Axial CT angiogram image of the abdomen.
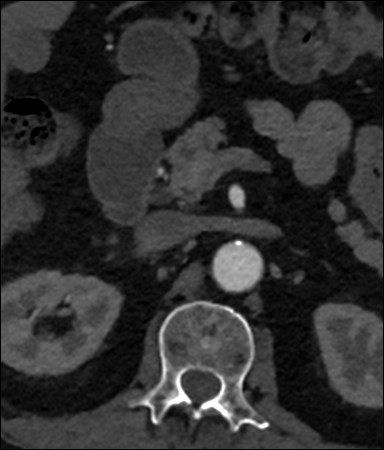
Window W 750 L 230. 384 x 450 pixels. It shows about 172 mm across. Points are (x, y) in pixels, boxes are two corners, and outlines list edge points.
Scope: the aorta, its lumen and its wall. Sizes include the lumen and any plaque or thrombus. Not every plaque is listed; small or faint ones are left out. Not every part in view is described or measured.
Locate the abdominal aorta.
(215, 242)-(260, 288).
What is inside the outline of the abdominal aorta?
Lumen: about 340 HU. Calcified plaque: (238, 243), along the anterior wall.
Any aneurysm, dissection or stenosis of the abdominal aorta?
Not aneurysmal, dissected or narrowed.
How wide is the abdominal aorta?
Diameter about 21 mm.